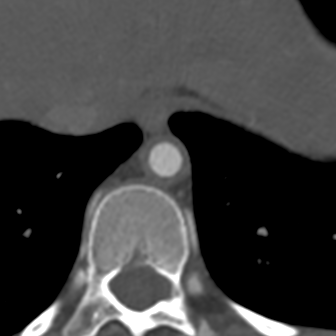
Axial CT angiogram image of the aorta.
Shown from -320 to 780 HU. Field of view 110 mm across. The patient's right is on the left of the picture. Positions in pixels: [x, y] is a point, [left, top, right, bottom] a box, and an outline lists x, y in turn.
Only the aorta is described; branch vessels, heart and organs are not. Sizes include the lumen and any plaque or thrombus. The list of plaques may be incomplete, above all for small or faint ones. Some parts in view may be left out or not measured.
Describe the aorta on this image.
Aorta: outline [160, 143, 172, 145, 181, 156, 181, 164, 172, 175, 159, 175, 151, 167, 151, 150]
- finding: not aneurysmal, dissected or narrowed
- size: diameter about 11 mm
- contrast-filled lumen: about 410 HU